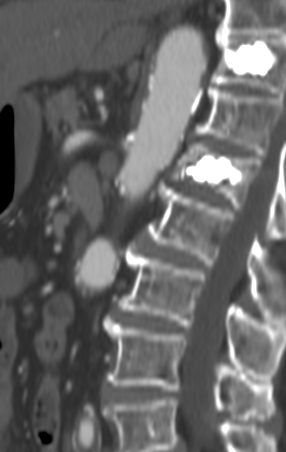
CT angiography of the abdomen, sagittal view.
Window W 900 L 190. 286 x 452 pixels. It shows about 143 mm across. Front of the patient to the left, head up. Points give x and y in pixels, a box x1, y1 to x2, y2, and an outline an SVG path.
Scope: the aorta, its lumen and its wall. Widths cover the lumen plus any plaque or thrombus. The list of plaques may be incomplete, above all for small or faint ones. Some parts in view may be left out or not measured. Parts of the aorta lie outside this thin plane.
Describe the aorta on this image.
Aorta from the diaphragm to the abdominal part outline M174 30H193L199 35L201 52L207 56L205 89L199 98L200 104L184 125V134L176 143L168 164L155 172L145 189L132 195L122 192L115 184L129 154L122 140L130 130L139 126L143 114L139 106L151 59Z: mildly dilated near the diaphragm, greatest width here about 29 mm. Non-calcified plaque or thrombus: (x=146, y=93); (x=203, y=80). Calcified plaque: (x=131, y=137); (x=194, y=106).
Abdominal aorta x1=71 y1=240 x2=117 y2=287: not aneurysmal, dissected or narrowed, greatest width here about 18 mm. Non-calcified plaque or thrombus: (x=75, y=270); (x=79, y=257).